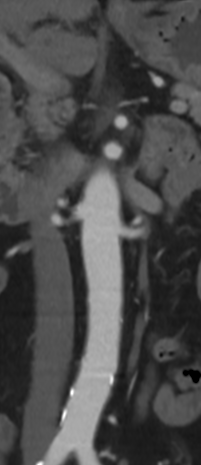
Coronal CT angiography reformat of the abdominal aorta.
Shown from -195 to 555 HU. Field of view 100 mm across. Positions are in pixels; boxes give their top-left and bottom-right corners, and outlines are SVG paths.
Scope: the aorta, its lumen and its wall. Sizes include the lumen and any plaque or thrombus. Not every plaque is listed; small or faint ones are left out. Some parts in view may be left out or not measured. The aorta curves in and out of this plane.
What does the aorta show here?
Abdominal aorta outline M99 173H107L117 192L118 317L121 320L117 331L115 380L108 387L95 423L84 427L65 422L63 414L72 398L70 390L79 379L91 330V290L82 215L90 182Z: no aneurysm, dissection or stenosis, up to about 18 mm wide on this picture. Calcified plaque: (x=64, y=414); (x=72, y=392); (x=111, y=379).